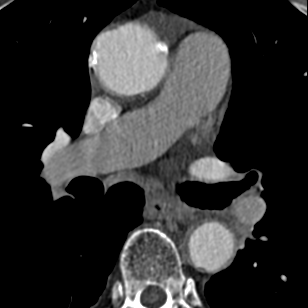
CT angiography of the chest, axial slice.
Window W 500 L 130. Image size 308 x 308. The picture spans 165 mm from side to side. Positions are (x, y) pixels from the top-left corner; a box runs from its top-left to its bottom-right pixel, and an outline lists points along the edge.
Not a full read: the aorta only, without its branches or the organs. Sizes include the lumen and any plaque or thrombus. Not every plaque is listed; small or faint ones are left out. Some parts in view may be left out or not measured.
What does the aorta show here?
Ascending aorta (88, 24)-(166, 94): mildly dilated, 42 x 38 mm. Patent lumen: near 230 HU. Calcified plaque: (94, 61), on the right side; (162, 48), along the left wall.
Descending thoracic aorta (182, 222)-(232, 271): not aneurysmal, dissected or narrowed, about 27 mm across. Patent lumen: about 220 HU. Non-calcified plaque or thrombus: outline (189, 231) (192, 232) (188, 240) (188, 251) (192, 265) (186, 260) (182, 251) (183, 240), on the right side, near 60 HU.